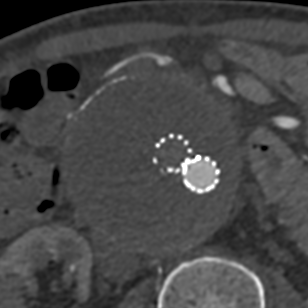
CT angiogram of the abdomen, axial slice.
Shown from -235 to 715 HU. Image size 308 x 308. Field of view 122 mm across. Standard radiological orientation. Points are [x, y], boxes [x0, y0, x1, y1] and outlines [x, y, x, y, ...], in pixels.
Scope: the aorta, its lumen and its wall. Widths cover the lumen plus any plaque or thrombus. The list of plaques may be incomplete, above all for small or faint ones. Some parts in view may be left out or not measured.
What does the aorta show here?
Abdominal aorta [62, 64, 242, 253]: aneurysmal dilatation, measuring 74 by 72 mm. Contrast-filled lumen: outline [196, 161, 209, 167, 208, 182, 198, 187, 192, 186, 182, 176, 187, 172, 187, 165], on the left side, about 360 HU. Non-calcified wall material: [113, 180], around most of the circumference, near 30 HU. A stent is in place; its struts show as bright spots around the lumen.